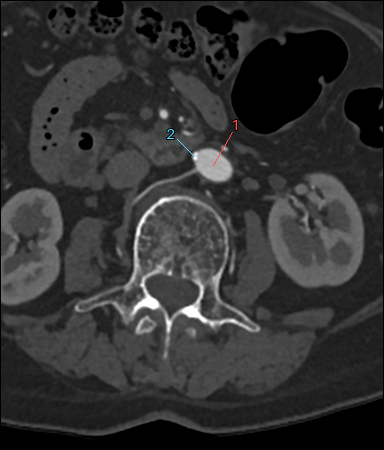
CT angiography of the abdomen, axial slice.
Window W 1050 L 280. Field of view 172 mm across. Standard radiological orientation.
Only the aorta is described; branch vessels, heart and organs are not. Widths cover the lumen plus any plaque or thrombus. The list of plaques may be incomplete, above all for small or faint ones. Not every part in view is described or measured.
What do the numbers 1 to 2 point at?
1. Contrast-filled lumen of the abdominal aorta.
2. Wall calcification in the abdominal aorta.
No aneurysm, dissection or stenosis here. Atherosclerosis, with aortic wall calcification.